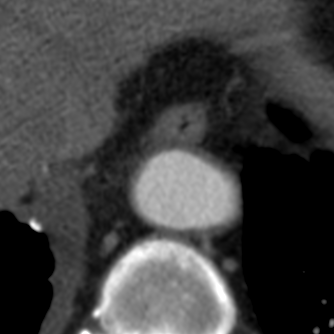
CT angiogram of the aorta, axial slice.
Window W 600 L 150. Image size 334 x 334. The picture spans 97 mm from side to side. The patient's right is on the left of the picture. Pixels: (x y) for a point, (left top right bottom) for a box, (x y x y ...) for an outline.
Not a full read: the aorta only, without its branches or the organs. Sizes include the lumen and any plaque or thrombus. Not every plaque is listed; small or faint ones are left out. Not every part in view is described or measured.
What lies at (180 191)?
Lumen of the aorta.
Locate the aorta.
(133 149 236 229).
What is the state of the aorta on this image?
No aneurysm, dissection or stenosis.
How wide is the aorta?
Short axis about 23 mm (oblique cut).
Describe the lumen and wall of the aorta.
Lumen: near 260 HU.